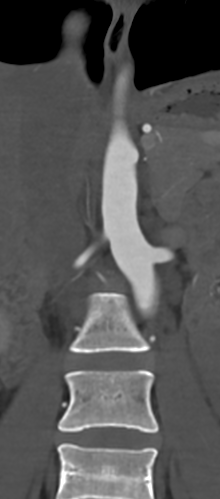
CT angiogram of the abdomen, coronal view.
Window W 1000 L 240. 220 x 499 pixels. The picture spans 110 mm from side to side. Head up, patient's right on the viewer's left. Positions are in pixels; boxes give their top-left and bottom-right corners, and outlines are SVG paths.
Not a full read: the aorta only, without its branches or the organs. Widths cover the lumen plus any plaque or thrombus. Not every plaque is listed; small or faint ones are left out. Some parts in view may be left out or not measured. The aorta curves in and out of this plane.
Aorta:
Abdominal aorta outline M115 135L125 137L137 153V158L132 165L135 182L134 218L145 243L153 251V260L150 263L151 298L147 307H142L139 303L134 284L115 258L111 240L106 236L104 230V172L109 146Z: not aneurysmal, dissected or narrowed, greatest width here about 17 mm.
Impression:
No aneurysm, dissection or stenosis here.